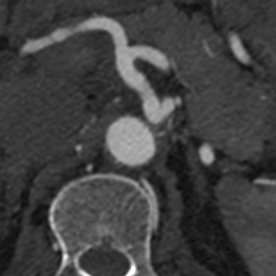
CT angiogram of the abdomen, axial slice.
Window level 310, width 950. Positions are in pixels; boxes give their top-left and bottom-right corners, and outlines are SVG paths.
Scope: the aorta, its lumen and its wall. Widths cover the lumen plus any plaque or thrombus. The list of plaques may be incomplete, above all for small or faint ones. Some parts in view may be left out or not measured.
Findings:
Abdominal aorta outline M120 115L150 117L153 120L156 152L149 162L137 167L121 165L104 146L106 127Z: single lumen, without aneurysm or stenosis.
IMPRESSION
No aneurysm, dissection or stenosis here.